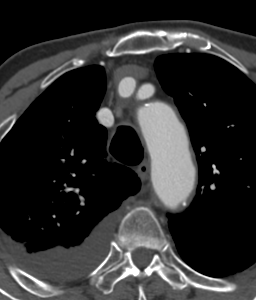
Axial CT angiography image of the upper chest.
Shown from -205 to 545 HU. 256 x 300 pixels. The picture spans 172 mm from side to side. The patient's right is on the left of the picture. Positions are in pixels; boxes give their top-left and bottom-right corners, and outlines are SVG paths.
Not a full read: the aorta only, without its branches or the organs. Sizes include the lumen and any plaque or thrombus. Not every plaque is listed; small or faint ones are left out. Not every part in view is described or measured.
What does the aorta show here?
Aortic arch: outline M145 98H149L154 102L163 103L175 109L187 130L188 139L193 151L195 182L190 200L185 206L177 210H166L161 208L153 197L154 186L151 177V156L138 119V111Z
- finding: single lumen, without aneurysm or stenosis
- size: seen along its length, about 30 mm in width
- non-calcified plaque or thrombus: (x=161, y=204); (x=189, y=197)
- wall calcification: (x=147, y=105)